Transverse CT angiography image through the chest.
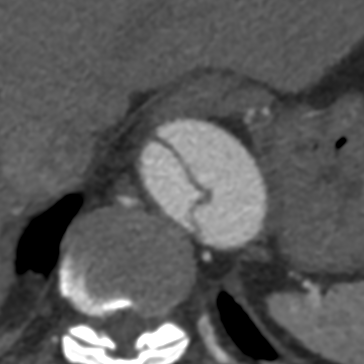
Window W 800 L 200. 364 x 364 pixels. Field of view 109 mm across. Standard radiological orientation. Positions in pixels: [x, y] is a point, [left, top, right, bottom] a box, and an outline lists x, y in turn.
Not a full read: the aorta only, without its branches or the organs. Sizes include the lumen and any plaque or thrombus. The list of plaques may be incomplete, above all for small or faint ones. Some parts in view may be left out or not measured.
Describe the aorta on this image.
[{"segment": "descending aorta", "location": "[142, 121, 263, 246]", "finding": "dissected, with a true and a false lumen", "size": "short axis about 30 mm (oblique cut)", "true lumen": "outline [152, 141, 167, 148, 175, 158, 173, 165, 184, 189, 190, 222, 187, 227, 156, 201, 145, 183, 142, 154], along the right wall, about 330 HU", "false lumen": "[166, 132], on the right anterior side; outline [178, 163, 186, 180, 201, 193, 191, 207, 175, 166], on the right side; outline [190, 121, 208, 123, 228, 135, 258, 171, 263, 187, 263, 216, 258, 230, 244, 242, 230, 246, 208, 244, 192, 216, 197, 207, 212, 201, 212, 189, 196, 180, 178, 151], on the left side"}]